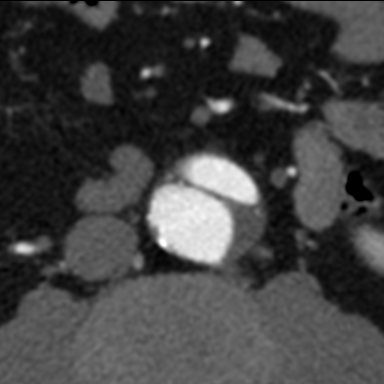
Axial CT angiogram image of the abdomen.
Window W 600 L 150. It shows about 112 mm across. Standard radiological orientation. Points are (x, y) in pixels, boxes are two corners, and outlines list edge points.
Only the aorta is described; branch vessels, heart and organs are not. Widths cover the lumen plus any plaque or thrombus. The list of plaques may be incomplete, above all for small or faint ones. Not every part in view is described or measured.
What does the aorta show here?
Abdominal aorta (152, 154)-(264, 263): dissection, with two lumens, diameter about 32 mm. True lumen: (214, 175), on the anterior side, about 380 HU. False lumen: (193, 223), along the right posterior wall, near 380 HU. Non-calcified wall material: outline (253, 206) (262, 217) (264, 235) (247, 252) (233, 252) (231, 248) (237, 243) (235, 207), on the left posterior side, about 40 HU.